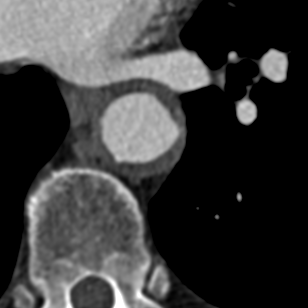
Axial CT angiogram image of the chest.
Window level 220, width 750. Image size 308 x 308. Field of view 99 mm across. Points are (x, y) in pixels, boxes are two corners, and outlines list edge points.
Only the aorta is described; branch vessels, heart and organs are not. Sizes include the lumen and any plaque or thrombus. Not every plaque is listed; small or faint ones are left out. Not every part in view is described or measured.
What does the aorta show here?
Descending aorta outline (129, 89) (160, 93) (174, 105) (182, 121) (178, 152) (167, 165) (151, 173) (129, 173) (112, 165) (98, 142) (102, 110) (113, 97): not aneurysmal, dissected or narrowed, measuring 28 by 27 mm. Contrast-filled lumen: outline (136, 93) (154, 97) (176, 125) (178, 135) (162, 153) (148, 161) (119, 160) (104, 142) (102, 118) (116, 100), about 350 HU. Non-calcified wall material: outline (178, 136) (182, 137) (178, 152) (157, 171) (129, 173) (116, 166) (123, 160) (148, 162) (162, 154), on the left posterior side; outline (156, 93) (174, 105) (181, 126) (170, 119) (156, 100), on the left anterior side.